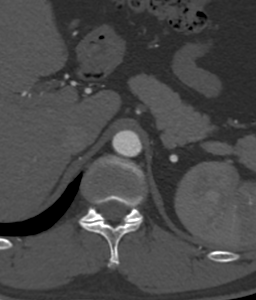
CT angiography of the aorta, axial slice.
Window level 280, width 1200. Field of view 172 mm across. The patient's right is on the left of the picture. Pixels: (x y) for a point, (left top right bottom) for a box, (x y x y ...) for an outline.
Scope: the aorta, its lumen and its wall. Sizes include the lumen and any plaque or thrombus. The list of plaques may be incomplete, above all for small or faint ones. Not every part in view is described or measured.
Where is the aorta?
(113 130 141 156).
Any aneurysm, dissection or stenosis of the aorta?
No aneurysm, dissection or stenosis.
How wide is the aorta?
Measuring 20 by 18 mm.
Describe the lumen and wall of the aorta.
Contrast-filled lumen: about 450 HU.